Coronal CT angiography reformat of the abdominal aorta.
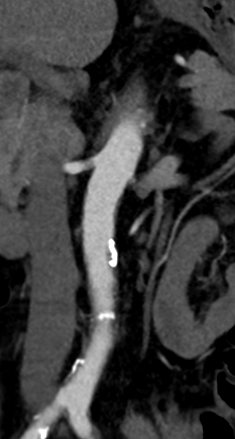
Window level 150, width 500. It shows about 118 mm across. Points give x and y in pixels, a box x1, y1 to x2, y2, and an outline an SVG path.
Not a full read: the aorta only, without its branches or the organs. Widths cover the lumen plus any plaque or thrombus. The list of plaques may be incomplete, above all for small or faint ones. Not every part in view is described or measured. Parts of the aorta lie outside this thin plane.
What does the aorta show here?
Abdominal aorta: outline M125 121L135 125L140 150L112 214L109 239L118 256L112 277L117 306L110 309L114 329L108 331L86 409H46L50 396L66 386L77 358L87 355L93 323L99 322L92 318L98 310L85 262V205L95 171L91 159Z
- finding: not aneurysmal, dissected or narrowed
- size: up to about 19 mm wide on this picture
- non-calcified plaque or thrombus: (x=52, y=399); (x=114, y=289)
- calcified plaque: (x=101, y=316); (x=109, y=315); (x=113, y=263)